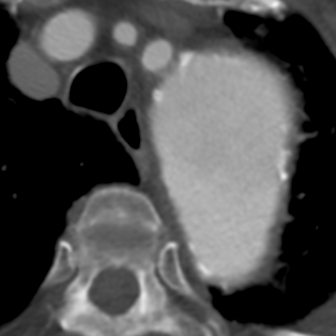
Transverse CT angiography image through the upper chest.
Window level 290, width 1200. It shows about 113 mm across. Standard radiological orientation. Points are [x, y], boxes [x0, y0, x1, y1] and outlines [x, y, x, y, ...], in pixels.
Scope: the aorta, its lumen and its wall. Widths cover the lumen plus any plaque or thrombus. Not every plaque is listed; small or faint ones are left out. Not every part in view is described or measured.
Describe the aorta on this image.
Aortic arch: [150, 48, 297, 288]
- finding: aneurysmal dilatation
- size: short axis about 50 mm (oblique cut)
- non-calcified plaque or thrombus: outline [159, 183, 165, 186, 177, 214, 177, 222, 187, 242, 186, 249, 172, 234, 158, 192], on the right posterior side; outline [284, 185, 289, 186, 289, 212, 279, 232, 279, 246, 273, 260, 257, 272, 256, 268, 268, 250, 270, 228, 276, 220], on the left posterior side; outline [266, 60, 278, 64, 291, 77, 297, 91, 296, 112, 290, 109, 282, 77, 265, 64], on the left anterior side
- calcified plaque: [158, 98], on the right anterior side; [203, 268], along the posterior wall; [283, 176], along the left wall